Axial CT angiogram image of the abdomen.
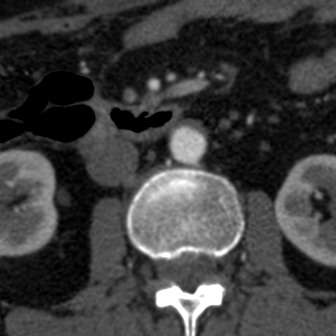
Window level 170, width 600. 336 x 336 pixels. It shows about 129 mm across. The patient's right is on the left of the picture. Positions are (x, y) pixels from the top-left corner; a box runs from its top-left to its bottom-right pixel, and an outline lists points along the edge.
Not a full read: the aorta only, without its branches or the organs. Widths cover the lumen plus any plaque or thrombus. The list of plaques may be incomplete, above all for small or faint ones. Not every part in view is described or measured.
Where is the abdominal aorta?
Outline (182, 122) (196, 122) (207, 134) (207, 147) (194, 163) (178, 160) (171, 151) (171, 133).
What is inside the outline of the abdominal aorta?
Lumen: near 300 HU.
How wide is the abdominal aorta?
16 x 14 mm.
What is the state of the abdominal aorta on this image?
Single lumen, without aneurysm or stenosis.